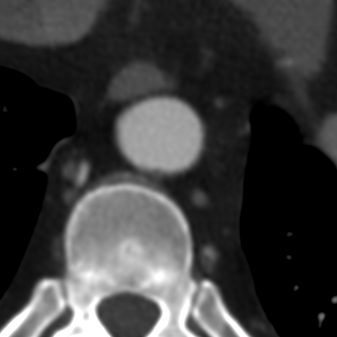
Axial CT angiogram image of the chest.
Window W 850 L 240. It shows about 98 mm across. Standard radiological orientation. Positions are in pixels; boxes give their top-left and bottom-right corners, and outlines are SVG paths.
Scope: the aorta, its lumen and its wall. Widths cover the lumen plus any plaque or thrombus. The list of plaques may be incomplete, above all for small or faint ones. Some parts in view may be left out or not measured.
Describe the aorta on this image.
Descending aorta: x1=120 y1=98 x2=200 y2=170
- finding: not aneurysmal, dissected or narrowed
- size: about 23 mm across